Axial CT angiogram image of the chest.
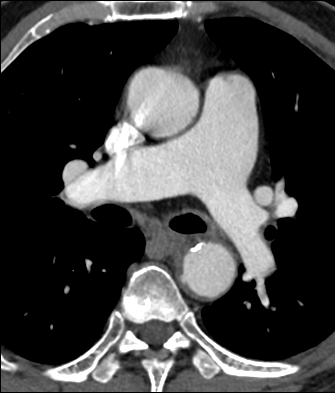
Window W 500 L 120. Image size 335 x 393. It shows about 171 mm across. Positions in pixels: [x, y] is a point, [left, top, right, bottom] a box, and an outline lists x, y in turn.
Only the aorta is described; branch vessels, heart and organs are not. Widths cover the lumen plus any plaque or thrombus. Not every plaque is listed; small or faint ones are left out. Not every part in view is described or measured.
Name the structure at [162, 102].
Contrast-filled lumen of the ascending aorta.
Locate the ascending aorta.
[128, 68, 197, 135].
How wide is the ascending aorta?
Diameter about 35 mm.
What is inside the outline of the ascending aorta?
Contrast-filled lumen: about 250 HU.
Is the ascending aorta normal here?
Slightly wide (borderline), with no dissection or stenosis.
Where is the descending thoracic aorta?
[179, 242, 233, 295].
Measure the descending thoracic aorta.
Diameter about 28 mm.
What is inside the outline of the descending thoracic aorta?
Contrast-filled lumen: near 240 HU. Calcified plaque: [198, 246], along the right anterior wall.
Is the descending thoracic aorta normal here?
Not aneurysmal, dissected or narrowed.